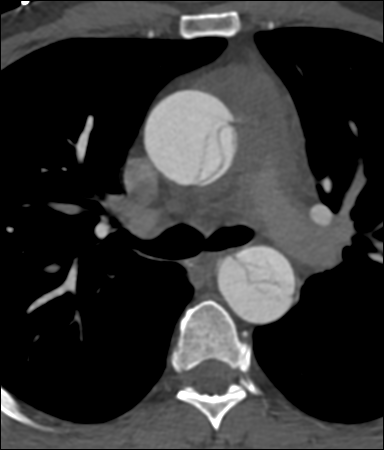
CT angiography of the chest, axial slice.
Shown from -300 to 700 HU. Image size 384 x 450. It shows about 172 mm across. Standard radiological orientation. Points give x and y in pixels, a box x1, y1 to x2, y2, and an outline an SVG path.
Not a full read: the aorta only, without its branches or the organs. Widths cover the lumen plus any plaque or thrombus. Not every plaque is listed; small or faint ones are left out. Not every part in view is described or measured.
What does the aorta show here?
Ascending aorta x1=146 y1=92 x2=234 y2=183: dissected, with a true and a false lumen, about 41 mm across. True lumen: outline M213 116L227 119V125L232 128L233 155L228 167L214 180L208 183H192L194 175L200 172L198 158L201 155V141L208 131H212L206 147V160L215 145V129L222 123H214Z, along the left posterior wall, near 420 HU. False lumen: (x=175, y=132), on the right anterior side, about 410 HU.
Descending aorta x1=219 y1=246 x2=293 y2=321: dissection, with two lumens, 35 x 32 mm. True lumen: (x=264, y=264), on the left anterior side. False lumen: (x=259, y=302), along the posterior wall, near 390 HU.
Stanford type A dissection, since it involves the ascending aorta.